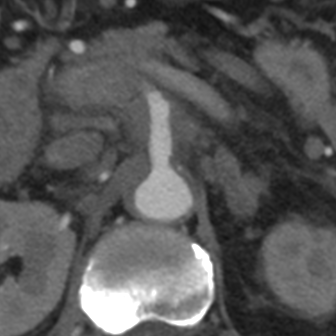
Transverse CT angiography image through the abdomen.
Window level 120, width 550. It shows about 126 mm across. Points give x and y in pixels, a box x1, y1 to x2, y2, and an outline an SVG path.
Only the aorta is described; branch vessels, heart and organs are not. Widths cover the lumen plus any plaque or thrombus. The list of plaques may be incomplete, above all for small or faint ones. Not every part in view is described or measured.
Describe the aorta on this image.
Abdominal aorta: outline M156 166L170 168L192 195V204L177 217H148L136 207V190Z
- finding: not aneurysmal, dissected or narrowed
- size: about 20 mm across